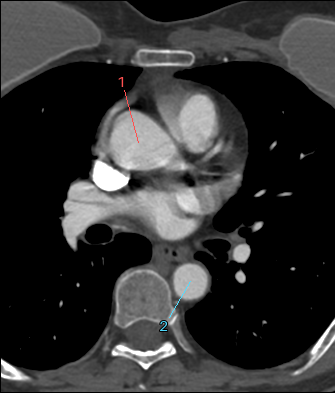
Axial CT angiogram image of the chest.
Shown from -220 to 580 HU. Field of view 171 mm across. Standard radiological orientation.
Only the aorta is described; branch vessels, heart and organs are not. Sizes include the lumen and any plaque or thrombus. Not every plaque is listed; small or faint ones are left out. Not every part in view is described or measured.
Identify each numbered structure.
1. Patent lumen of the ascending aorta.
2. Patent lumen of the descending thoracic aorta.
No aneurysm, dissection or stenosis here.